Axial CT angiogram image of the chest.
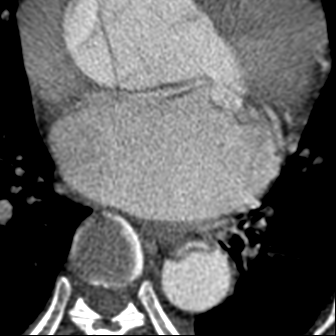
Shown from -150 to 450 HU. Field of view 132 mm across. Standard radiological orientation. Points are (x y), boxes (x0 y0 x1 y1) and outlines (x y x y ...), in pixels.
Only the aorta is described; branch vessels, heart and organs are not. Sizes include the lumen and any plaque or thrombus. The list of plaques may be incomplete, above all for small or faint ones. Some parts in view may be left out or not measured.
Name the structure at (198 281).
False lumen of the descending aorta.
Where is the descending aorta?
Outline (188 241 202 241 216 246 226 256 230 269 230 285 225 295 209 308 199 311 176 306 163 291 163 266).
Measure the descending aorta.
About 27 mm across.
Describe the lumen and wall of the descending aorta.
True lumen: (183 251), on the anterior side, about 240 HU. False lumen: (198 281), about 310 HU.
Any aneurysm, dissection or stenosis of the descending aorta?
Dissected, with a true and a false lumen.